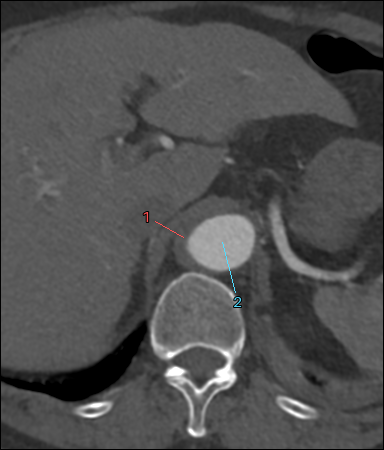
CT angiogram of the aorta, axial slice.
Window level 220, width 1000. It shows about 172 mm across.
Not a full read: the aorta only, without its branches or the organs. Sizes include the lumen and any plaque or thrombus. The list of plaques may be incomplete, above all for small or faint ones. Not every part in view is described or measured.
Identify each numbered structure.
1. Non-calcified wall material in the aorta.
2. Contrast-filled lumen of the aorta.
No dissection or stenosis here. Atherosclerosis, with non-calcified plaque or thrombus.